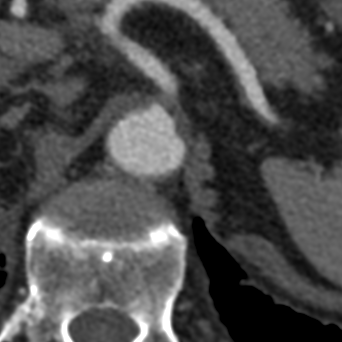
CT angiogram of the aorta, axial slice.
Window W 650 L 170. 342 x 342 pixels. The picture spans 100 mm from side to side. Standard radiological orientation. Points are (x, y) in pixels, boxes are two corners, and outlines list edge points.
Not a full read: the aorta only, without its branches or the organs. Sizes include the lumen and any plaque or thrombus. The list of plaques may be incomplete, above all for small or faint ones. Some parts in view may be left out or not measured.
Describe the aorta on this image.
Aorta (109, 100)-(186, 175): not aneurysmal, dissected or narrowed, diameter about 22 mm. Non-calcified wall material: (142, 105), on the anterior side; outline (166, 104) (181, 114) (186, 136) (175, 133) (175, 123) (163, 107), on the left anterior side.